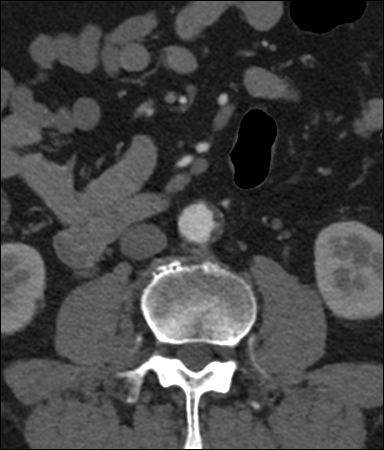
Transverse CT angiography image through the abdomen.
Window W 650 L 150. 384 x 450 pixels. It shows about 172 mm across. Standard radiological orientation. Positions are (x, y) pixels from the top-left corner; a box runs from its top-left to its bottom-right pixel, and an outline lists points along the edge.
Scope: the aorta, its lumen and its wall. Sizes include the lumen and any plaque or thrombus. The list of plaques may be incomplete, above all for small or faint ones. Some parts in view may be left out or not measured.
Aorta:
Abdominal aorta (179, 203)-(222, 242): single lumen, without aneurysm or stenosis, about 19 mm across. Contrast-filled lumen: outline (199, 205) (212, 212) (215, 222) (204, 242) (189, 240) (179, 226) (183, 212) (189, 206), about 260 HU. Non-calcified plaque or thrombus: outline (207, 204) (214, 206) (222, 217) (222, 232) (215, 239) (210, 239) (216, 222), along the left wall, near 20 HU.
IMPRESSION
No aneurysm, dissection or stenosis here. Atherosclerosis, with non-calcified plaque or thrombus.